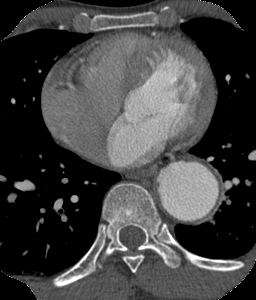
Axial CT angiography image of the chest.
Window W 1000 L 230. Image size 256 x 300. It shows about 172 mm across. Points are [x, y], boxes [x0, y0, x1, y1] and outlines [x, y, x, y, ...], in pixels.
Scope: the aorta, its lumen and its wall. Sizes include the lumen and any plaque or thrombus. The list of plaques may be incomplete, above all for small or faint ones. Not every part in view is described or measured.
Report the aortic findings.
Descending aorta outline [175, 162, 196, 162, 209, 171, 217, 182, 217, 195, 214, 204, 205, 215, 199, 218, 191, 220, 179, 219, 163, 206, 158, 195, 157, 179, 161, 171]: aneurysmal dilatation, measuring 42 by 39 mm. Contrast-filled lumen: near 400 HU.